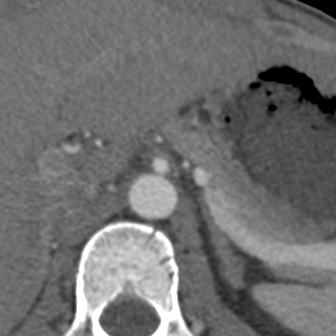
Axial CT angiography image of the aorta.
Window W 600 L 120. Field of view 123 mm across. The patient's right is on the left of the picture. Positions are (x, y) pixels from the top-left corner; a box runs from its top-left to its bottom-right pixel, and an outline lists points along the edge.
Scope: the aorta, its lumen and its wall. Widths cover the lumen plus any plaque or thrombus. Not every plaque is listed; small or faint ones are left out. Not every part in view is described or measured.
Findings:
Aorta (130, 175)-(175, 216): normal, measuring 17 by 15 mm.
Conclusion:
Normal aorta here.